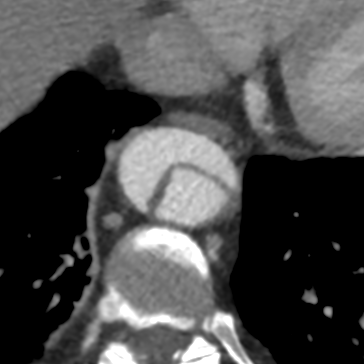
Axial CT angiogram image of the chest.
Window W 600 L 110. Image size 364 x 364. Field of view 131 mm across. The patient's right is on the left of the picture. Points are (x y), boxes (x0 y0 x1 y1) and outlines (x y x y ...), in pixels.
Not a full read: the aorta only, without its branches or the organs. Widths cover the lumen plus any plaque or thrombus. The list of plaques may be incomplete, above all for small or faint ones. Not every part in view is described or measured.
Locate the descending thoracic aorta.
(122 130 237 231).
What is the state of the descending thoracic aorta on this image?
Dissected, with a true and a false lumen.
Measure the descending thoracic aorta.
Short axis about 34 mm (oblique cut).
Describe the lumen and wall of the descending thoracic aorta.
True lumen: outline (176 169 192 171 206 178 223 195 218 206 194 224 177 222 157 213), on the left posterior side. False lumen: outline (159 130 187 131 216 145 227 158 235 183 230 185 217 173 199 164 178 160 162 171 145 199 145 207 141 209 126 192 122 181 122 156 139 135), on the right anterior side, near 270 HU. Non-calcified wall material: (160 190), on the right posterior side.